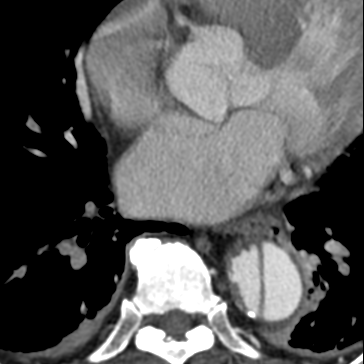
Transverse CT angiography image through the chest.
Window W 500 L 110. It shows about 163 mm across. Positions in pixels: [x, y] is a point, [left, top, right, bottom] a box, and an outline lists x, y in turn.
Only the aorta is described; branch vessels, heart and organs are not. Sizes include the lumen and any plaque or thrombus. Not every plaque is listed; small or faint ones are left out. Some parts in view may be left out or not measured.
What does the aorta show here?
Proximal ascending aorta: [216, 38]
- finding: no dissection or stenosis seen
Descending aorta: [231, 243, 302, 320]
- finding: dissection, with two lumens
- size: short axis about 29 mm (oblique cut)
- true lumen: [246, 266], along the right wall
- false lumen: [277, 304], along the left posterior wall, near 270 HU
The ascending aorta is spared here and on the rest of the scan: Stanford type B.